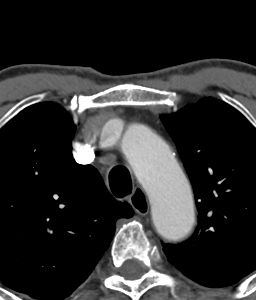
Transverse CT angiogram image through the upper chest.
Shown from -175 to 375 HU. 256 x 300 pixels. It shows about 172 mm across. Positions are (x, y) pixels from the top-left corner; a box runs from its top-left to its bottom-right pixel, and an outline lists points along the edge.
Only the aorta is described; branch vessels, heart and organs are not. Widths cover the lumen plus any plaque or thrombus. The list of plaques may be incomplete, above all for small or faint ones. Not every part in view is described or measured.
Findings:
Aortic arch outline (136, 127) (145, 127) (148, 129) (173, 152) (173, 158) (188, 185) (192, 202) (193, 221) (189, 229) (179, 237) (167, 237) (158, 230) (153, 219) (150, 196) (138, 179) (123, 151) (123, 138) (126, 132): single lumen, without aneurysm or stenosis, seen along its length, about 28 mm in width.
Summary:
No aneurysm, dissection or stenosis here.